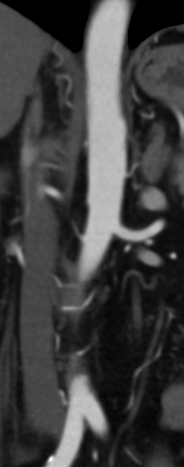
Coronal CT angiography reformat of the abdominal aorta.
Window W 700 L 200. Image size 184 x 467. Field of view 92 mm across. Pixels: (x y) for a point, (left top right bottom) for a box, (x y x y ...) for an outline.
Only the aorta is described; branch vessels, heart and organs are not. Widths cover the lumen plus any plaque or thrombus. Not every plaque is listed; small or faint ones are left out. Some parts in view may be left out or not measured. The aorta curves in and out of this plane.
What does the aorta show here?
Aorta from the descending thoracic part to the abdominal part (81 0 126 274): no aneurysm, dissection or stenosis, up to about 18 mm wide on this picture.
Abdominal aorta (67 377 103 418): not aneurysmal, dissected or narrowed, greatest width here about 13 mm.